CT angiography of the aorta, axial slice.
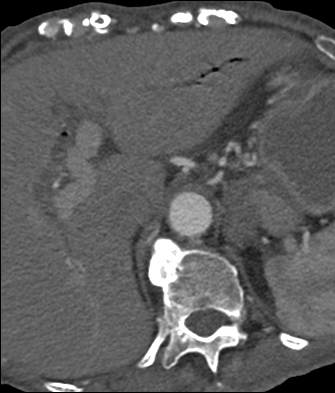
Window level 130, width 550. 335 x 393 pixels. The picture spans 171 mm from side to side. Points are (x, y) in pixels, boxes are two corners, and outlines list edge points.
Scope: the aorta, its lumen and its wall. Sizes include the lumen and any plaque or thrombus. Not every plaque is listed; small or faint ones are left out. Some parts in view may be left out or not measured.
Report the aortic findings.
Aorta: (170, 193)-(210, 235)
- finding: not aneurysmal, dissected or narrowed
- size: 22 x 21 mm
- patent lumen: about 210 HU